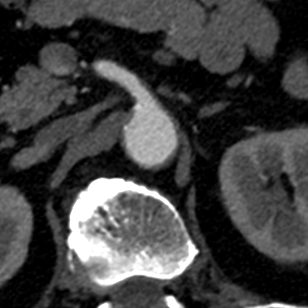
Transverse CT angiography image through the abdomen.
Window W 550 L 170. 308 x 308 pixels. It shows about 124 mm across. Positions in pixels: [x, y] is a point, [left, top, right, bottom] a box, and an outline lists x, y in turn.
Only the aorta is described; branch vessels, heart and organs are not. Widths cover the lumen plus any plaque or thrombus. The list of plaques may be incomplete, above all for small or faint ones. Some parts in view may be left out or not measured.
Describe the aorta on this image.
Abdominal aorta outline [145, 109, 158, 109, 172, 123, 175, 156, 162, 168, 146, 168, 133, 157, 128, 147, 124, 126, 138, 111]: not aneurysmal, dissected or narrowed, about 20 mm wide, cut at a slant. Non-calcified plaque or thrombus: [169, 159], along the left posterior wall.